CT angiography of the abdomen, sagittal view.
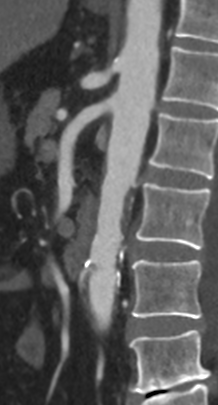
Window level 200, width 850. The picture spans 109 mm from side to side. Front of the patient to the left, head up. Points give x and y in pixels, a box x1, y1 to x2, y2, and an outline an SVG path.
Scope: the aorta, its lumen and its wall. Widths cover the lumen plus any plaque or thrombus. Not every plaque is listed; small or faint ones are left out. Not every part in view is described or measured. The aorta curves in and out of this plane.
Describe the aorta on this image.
Aorta from the descending thoracic part to the abdominal part outline M130 0H159L158 65L141 166L128 187L136 189L130 220L117 249L123 253L119 298L100 327L88 306L84 264L91 258L90 233L97 228L92 214L102 200L114 117L103 112L120 80L111 61L125 45Z: single lumen, without aneurysm or stenosis, greatest width here about 20 mm. Non-calcified plaque or thrombus: (x=118, y=265); outline M128 189L135 190L127 207L130 220L126 226H121L124 196Z. Calcified plaque: (x=87, y=263); (x=118, y=274); (x=121, y=255).